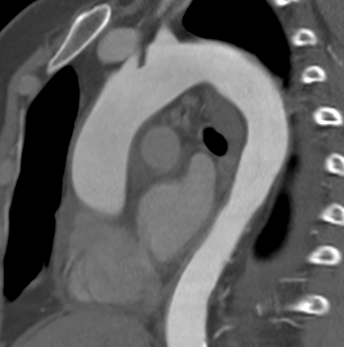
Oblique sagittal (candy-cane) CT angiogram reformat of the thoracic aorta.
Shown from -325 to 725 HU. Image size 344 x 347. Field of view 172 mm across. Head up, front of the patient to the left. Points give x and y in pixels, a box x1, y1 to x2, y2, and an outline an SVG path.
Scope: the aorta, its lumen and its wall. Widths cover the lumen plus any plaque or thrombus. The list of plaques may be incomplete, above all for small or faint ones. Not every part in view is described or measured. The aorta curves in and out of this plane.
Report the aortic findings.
Aorta from the ascending part to the descending thoracic part outline M201 41L246 54L270 77L282 100L287 144L262 203L207 298L208 346H168L169 304L229 200L247 143L246 118L208 80L185 88L133 134L122 205L113 213L92 208L77 194L73 152L112 74L122 66H144L147 54L163 46Z: single lumen, without aneurysm or stenosis, greatest width here about 27 mm. Calcified plaque: (x=204, y=346).